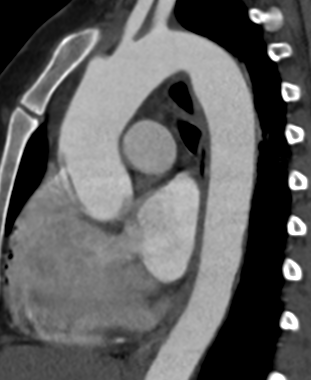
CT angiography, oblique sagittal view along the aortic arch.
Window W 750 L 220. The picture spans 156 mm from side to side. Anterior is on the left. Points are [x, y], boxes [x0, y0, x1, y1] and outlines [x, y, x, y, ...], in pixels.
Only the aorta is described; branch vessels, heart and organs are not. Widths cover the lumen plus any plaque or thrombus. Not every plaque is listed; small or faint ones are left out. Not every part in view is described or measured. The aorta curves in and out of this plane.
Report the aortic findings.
Aorta from the ascending part to the diaphragm [58, 17, 254, 379]: no aneurysm, dissection or stenosis, up to about 31 mm wide on this picture.